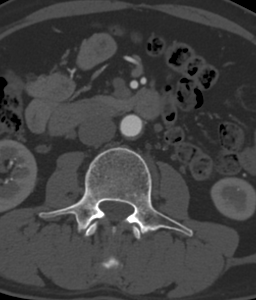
Axial CT angiography image of the abdomen.
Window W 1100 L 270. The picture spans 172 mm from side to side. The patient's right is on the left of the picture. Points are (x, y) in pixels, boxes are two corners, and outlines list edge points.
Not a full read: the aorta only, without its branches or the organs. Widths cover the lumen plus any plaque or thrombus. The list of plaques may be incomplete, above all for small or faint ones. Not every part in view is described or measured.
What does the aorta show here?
Abdominal aorta outline (129, 115) (136, 116) (143, 124) (143, 132) (136, 139) (126, 138) (121, 130) (122, 120): no aneurysm, dissection or stenosis, 17 x 15 mm. Contrast-filled lumen: outline (129, 115) (134, 115) (141, 121) (140, 130) (134, 135) (126, 135) (121, 130) (122, 120).